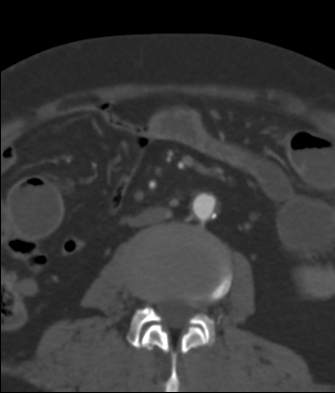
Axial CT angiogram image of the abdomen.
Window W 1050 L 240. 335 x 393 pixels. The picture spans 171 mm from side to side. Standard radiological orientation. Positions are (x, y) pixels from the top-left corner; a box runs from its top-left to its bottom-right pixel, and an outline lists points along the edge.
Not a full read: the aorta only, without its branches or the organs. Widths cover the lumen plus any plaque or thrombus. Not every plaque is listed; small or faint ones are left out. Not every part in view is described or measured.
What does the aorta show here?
[{"segment": "abdominal aorta", "location": "outline (200, 194) (211, 194) (218, 199) (219, 210) (212, 218) (200, 219) (193, 214) (194, 200)", "finding": "no aneurysm, dissection or stenosis", "size": "about 14 mm across", "lumen": "outline (200, 194) (209, 195) (214, 201) (213, 209) (206, 219) (200, 219) (195, 214) (193, 207) (194, 200)", "non-calcified wall material": "(216, 208), on the left side, about 40 HU", "wall calcification": "(214, 215), along the left posterior wall"}]